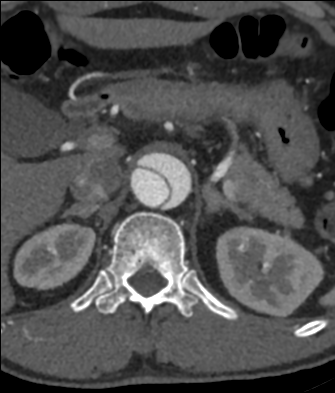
Transverse CT angiography image through the aorta.
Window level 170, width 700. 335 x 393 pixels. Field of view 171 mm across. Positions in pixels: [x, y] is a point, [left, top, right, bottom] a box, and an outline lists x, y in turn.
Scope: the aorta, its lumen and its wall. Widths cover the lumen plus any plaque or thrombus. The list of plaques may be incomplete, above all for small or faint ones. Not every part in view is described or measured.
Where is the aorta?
[131, 153, 189, 207].
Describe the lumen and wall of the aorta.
True lumen: outline [137, 168, 149, 170, 159, 176, 167, 193, 163, 202, 157, 201, 158, 205, 149, 206, 140, 201, 131, 185, 132, 173], on the right posterior side, about 350 HU. False lumen: outline [152, 153, 162, 153, 173, 157, 180, 161, 189, 173, 189, 190, 177, 205, 168, 206, 172, 196, 172, 188, 168, 179, 139, 161], on the left anterior side, about 330 HU.
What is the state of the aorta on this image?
Dissection, with two lumens.
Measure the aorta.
30 x 28 mm.